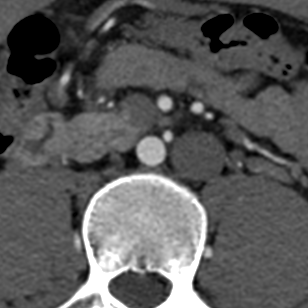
CT angiogram of the abdomen, axial slice.
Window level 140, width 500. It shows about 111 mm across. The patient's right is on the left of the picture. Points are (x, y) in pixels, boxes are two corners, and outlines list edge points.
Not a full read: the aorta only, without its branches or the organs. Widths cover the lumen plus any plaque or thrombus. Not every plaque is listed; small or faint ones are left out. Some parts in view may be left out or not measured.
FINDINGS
Abdominal aorta outline (145, 138) (155, 138) (162, 145) (162, 157) (155, 164) (147, 164) (139, 156) (139, 144): no aneurysm, dissection or stenosis, measuring 10 by 9 mm.
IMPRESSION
No aneurysm, dissection or stenosis here.